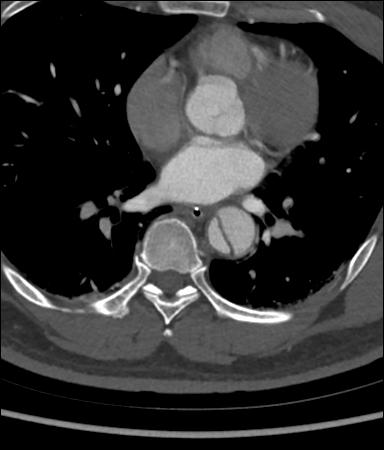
Axial CT angiogram image of the chest.
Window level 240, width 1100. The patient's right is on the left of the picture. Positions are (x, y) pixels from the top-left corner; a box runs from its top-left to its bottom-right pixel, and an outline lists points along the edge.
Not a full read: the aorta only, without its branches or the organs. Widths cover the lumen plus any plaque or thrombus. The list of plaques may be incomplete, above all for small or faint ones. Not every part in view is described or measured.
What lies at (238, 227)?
False lumen of the descending thoracic aorta.
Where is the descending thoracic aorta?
(207, 207)-(254, 254).
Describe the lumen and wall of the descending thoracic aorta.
True lumen: outline (213, 218) (218, 222) (222, 237) (228, 246) (228, 252) (219, 251) (210, 243) (209, 225), on the right posterior side, near 410 HU. False lumen: (238, 227), along the left anterior wall, about 390 HU.
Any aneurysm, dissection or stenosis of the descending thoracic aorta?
Dissected, with a true and a false lumen.